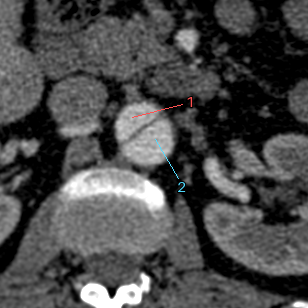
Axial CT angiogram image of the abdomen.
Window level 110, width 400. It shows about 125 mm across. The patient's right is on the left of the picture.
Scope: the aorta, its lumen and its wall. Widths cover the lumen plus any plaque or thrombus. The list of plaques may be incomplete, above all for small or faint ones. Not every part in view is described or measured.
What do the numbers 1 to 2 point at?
1. True lumen of the abdominal aorta.
2. False lumen of the abdominal aorta.
Dissection of the abdominal aorta.